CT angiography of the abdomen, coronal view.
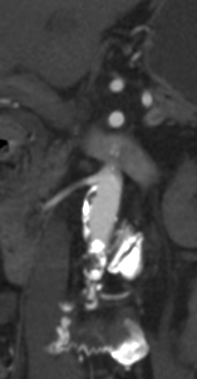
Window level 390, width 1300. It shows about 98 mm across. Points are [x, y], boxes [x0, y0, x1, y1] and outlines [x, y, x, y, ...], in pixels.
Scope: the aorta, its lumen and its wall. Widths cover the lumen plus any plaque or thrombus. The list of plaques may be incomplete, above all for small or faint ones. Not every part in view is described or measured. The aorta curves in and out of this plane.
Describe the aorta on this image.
Abdominal aorta [84, 165, 120, 279]: no aneurysm, dissection or stenosis, greatest width here about 16 mm. Patent lumen: outline [107, 165, 111, 165, 119, 176, 120, 192, 115, 221, 109, 232, 107, 243, 104, 244, 99, 237, 90, 239, 92, 230, 89, 223, 95, 211, 91, 198, 96, 197, 100, 189, 100, 183, 92, 183, 91, 178]. Calcified plaque: [85, 208]; [97, 249].